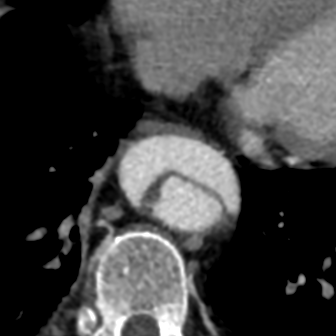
Transverse CT angiography image through the chest.
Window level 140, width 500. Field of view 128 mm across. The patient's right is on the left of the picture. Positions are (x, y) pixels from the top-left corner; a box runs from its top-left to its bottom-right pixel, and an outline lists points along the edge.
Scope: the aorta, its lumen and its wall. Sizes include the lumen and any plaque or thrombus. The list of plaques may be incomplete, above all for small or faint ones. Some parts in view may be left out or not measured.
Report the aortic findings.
Descending aorta (122, 137)-(238, 236): dissected, with a true and a false lumen, about 36 mm wide, cut at a slant. True lumen: outline (169, 177) (188, 182) (194, 189) (198, 188) (212, 197) (220, 207) (217, 217) (198, 229) (182, 229) (160, 218) (154, 207) (160, 202) (162, 186), on the posterior side. False lumen: outline (153, 137) (196, 140) (215, 151) (231, 170) (237, 205) (230, 210) (215, 188) (167, 167) (154, 176) (134, 202) (123, 188) (122, 161) (134, 146), on the anterior side, about 280 HU. Non-calcified plaque or thrombus: (150, 196), along the right wall.